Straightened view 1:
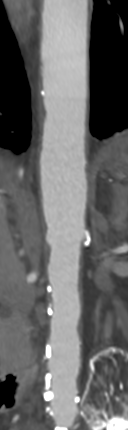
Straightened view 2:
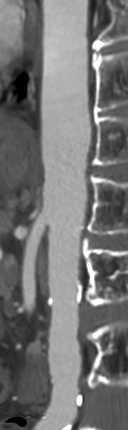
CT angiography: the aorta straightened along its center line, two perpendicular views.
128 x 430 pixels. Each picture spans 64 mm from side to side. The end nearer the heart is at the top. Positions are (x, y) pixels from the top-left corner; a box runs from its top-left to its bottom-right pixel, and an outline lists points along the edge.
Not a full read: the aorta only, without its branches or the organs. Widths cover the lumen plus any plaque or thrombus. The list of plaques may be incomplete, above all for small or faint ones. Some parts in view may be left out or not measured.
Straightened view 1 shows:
Aorta from the descending thoracic part to the abdominal part outline (45, 0) (85, 0) (81, 218) (88, 238) (78, 246) (82, 282) (74, 328) (81, 342) (74, 388) (80, 402) (70, 429) (56, 429) (47, 399) (53, 316) (47, 312) (46, 263) (52, 244) (39, 151): single lumen, without aneurysm or stenosis, greatest width here about 23 mm. Non-calcified plaque or thrombus: outline (41, 101) (44, 102) (47, 111) (44, 124) (40, 122); (50, 296). Calcified plaque: (48, 352); (48, 396); (49, 289); (50, 311); (57, 429); (77, 399).
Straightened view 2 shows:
Aorta from the descending thoracic part to the abdominal part outline (44, 0) (86, 0) (90, 158) (82, 170) (84, 227) (77, 243) (82, 277) (75, 386) (81, 403) (71, 429) (42, 421) (54, 388) (53, 317) (46, 302) (51, 226) (45, 222) (40, 136): no aneurysm, dissection or stenosis, greatest width here about 24 mm. Calcified plaque: (66, 429); (79, 295); (79, 400).
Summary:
No aneurysm, dissection or stenosis here. Atherosclerosis, with calcified plaque and non-calcified plaque or thrombus.